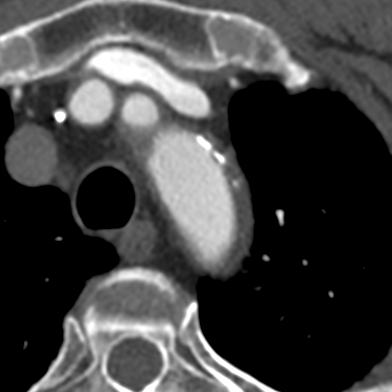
Axial CT angiogram image of the upper chest.
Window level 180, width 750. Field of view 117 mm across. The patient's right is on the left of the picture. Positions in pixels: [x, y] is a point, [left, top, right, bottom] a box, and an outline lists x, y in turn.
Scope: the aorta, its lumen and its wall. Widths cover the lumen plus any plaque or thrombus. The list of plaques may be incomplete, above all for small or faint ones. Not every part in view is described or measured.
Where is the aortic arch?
Outline [128, 95, 150, 95, 165, 122, 209, 136, 234, 157, 247, 186, 252, 238, 233, 266, 222, 270, 206, 268, 183, 249, 138, 152, 134, 132, 115, 116, 115, 108].
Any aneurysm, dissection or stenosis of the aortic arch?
No aneurysm, dissection or stenosis.
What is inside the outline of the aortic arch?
Patent lumen: [195, 192], about 390 HU. Non-calcified wall material: [232, 172]; [243, 232]. Wall calcification: [205, 144].
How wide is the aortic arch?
Seen along its length, about 25 mm in width.